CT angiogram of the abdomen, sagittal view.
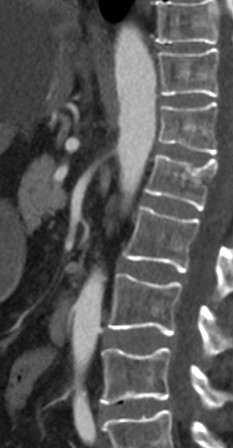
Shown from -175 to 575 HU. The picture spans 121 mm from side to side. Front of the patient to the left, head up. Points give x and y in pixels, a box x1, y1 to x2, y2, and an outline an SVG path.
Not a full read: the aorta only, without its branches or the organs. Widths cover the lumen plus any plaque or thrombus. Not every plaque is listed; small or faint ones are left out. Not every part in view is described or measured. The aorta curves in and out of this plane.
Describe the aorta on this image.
Aorta from the diaphragm to the abdominal part x1=114 y1=27 x2=156 y2=196: no aneurysm, dissection or stenosis, up to about 20 mm wide on this picture.
Abdominal aorta x1=73 y1=272 x2=103 y2=369: not aneurysmal, dissected or narrowed, greatest width here about 13 mm.